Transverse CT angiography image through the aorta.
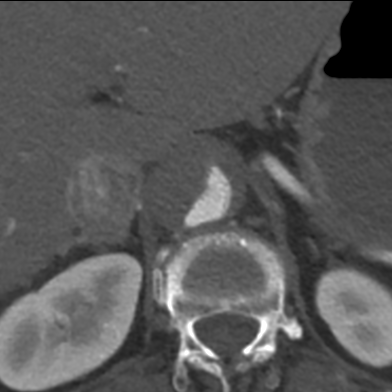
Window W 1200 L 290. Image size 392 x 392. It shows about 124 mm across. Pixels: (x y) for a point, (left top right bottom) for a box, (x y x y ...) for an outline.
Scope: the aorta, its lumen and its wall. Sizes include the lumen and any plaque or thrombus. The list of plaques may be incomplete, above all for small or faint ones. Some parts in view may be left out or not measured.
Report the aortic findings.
Aorta: outline (194 135 221 137 237 150 243 176 243 200 224 217 195 227 164 223 149 210 147 184 153 172)
- finding: dissected, with a true and a false lumen
- size: measuring 34 by 27 mm
- true lumen: outline (211 165 216 165 231 185 227 191 233 195 226 215 195 227 184 227 183 218 206 187 204 180), on the left posterior side, about 530 HU
- false lumen: (183 170), near 80 HU